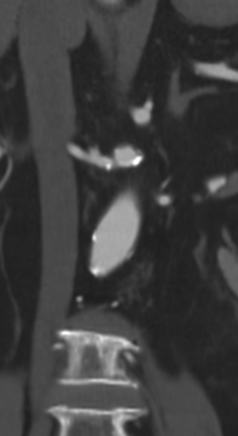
Coronal CT angiogram reformat of the abdominal aorta.
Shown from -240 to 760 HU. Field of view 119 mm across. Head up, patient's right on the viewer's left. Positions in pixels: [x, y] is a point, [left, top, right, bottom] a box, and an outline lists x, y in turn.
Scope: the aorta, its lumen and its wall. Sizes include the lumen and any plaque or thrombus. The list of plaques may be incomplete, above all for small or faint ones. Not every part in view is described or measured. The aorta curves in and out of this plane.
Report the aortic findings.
Abdominal aorta [88, 194, 139, 276]: not aneurysmal, dissected or narrowed, up to about 20 mm wide on this picture. Wall calcification: [94, 237]; [95, 271].